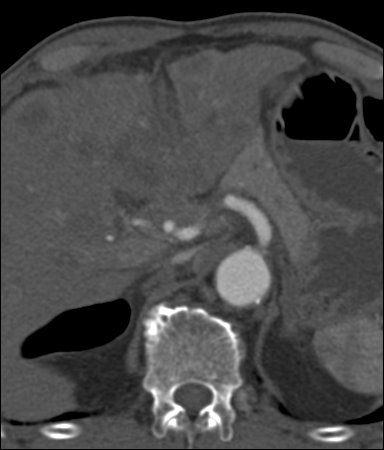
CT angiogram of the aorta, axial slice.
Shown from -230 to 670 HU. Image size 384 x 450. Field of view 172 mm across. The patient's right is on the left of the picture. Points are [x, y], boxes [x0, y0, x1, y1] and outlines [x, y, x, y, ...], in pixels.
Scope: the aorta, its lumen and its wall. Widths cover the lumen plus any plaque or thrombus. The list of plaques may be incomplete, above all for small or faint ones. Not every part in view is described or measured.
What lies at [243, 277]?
Lumen of the aorta.
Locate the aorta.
Outline [240, 251, 260, 252, 269, 273, 270, 292, 267, 298, 254, 308, 234, 308, 228, 305, 215, 287, 219, 267, 228, 257].
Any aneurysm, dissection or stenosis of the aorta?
Wider than usual; no dissection or stenosis.
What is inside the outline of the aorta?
Lumen: about 350 HU. Calcified plaque: [257, 300], along the left posterior wall.
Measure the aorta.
About 26 mm across.